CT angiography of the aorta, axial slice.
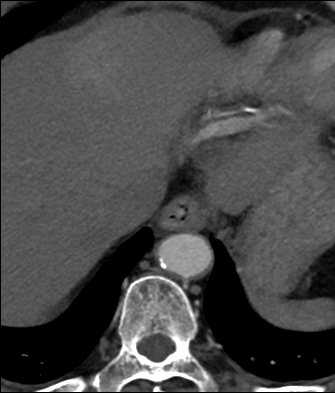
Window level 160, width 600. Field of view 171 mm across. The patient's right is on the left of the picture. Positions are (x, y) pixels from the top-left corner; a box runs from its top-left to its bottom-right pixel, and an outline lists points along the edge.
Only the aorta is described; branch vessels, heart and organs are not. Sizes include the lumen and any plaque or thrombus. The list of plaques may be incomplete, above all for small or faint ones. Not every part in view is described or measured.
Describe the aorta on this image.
Aorta outline (180, 234) (190, 234) (200, 238) (210, 252) (209, 262) (193, 278) (178, 277) (160, 260) (161, 245) (166, 240): not aneurysmal, dissected or narrowed, diameter about 24 mm. Patent lumen: near 220 HU.